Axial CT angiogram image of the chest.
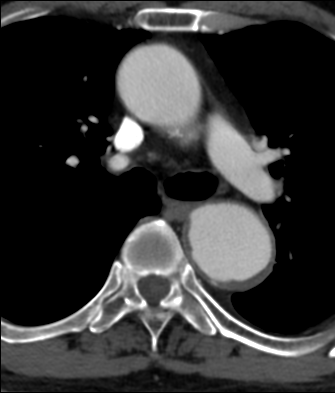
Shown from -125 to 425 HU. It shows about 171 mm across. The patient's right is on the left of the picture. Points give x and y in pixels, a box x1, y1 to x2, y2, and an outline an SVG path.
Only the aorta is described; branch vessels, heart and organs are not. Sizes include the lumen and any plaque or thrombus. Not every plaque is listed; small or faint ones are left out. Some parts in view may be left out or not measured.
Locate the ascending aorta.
x1=118 y1=45 x2=198 y2=138.
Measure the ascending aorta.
Diameter about 43 mm.
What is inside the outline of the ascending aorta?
Contrast-filled lumen: near 250 HU.
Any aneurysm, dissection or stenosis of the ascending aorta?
Mild dilatation; no dissection or stenosis.
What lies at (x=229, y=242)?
Contrast-filled lumen of the descending aorta.
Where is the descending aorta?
x1=185 y1=199 x2=274 y2=287.
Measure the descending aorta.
Measuring 50 by 40 mm.
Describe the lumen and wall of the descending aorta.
Contrast-filled lumen: near 250 HU. Non-calcified plaque or thrombus: outline M186 235H188L192 247L191 254L186 250Z, on the right side; outline M212 199H232L237 200L240 204L222 202L211 205L208 201Z, on the anterior side; outline M271 255L274 256L273 265L252 286L228 287L221 284L227 280L250 278L266 266Z, along the left posterior wall.
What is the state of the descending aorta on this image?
Aneurysm.